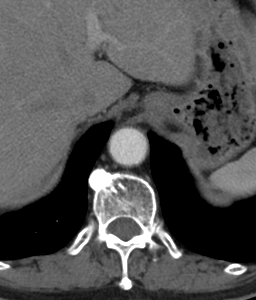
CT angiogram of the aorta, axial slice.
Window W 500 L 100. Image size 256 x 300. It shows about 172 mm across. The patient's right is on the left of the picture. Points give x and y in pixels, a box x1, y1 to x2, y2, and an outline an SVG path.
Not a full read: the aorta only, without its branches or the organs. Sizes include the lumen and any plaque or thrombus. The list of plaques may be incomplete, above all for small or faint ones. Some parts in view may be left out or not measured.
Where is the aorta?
Outline M121 129H134L145 139V152L137 163H120L114 158L110 151L111 139Z.
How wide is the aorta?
Diameter about 24 mm.
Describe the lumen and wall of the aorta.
Patent lumen: about 220 HU.
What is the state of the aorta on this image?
Single lumen, without aneurysm or stenosis.